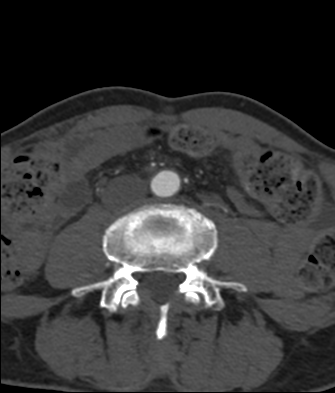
Axial CT angiography image of the abdomen.
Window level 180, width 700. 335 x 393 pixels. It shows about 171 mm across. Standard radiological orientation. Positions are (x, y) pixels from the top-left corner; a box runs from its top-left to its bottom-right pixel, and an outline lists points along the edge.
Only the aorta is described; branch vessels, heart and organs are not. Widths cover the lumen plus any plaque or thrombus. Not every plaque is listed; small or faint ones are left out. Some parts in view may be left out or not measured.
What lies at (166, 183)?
Contrast-filled lumen of the abdominal aorta.
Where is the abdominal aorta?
Outline (162, 172) (171, 172) (178, 179) (177, 188) (171, 194) (157, 194) (152, 188) (153, 180).
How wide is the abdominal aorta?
14 x 12 mm.
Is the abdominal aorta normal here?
Normal.
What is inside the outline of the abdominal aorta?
Contrast-filled lumen: about 310 HU.